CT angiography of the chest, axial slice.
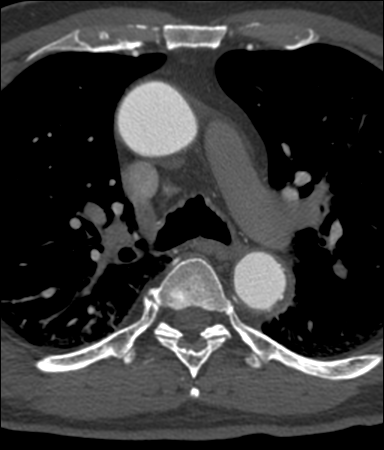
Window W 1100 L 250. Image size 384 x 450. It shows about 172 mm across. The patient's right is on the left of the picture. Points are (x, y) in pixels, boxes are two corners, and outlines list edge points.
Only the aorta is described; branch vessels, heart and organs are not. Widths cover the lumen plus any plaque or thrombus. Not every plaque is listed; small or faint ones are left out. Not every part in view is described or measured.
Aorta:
Ascending aorta (119, 83)-(195, 155): single lumen, without aneurysm or stenosis, about 34 mm across.
Descending thoracic aorta (234, 252)-(290, 309): no aneurysm, dissection or stenosis, 28 x 24 mm.
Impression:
No aneurysm, dissection or stenosis here.